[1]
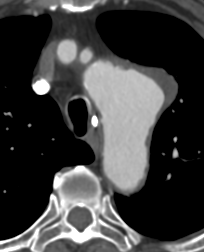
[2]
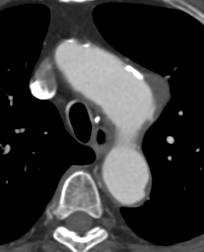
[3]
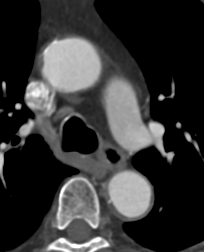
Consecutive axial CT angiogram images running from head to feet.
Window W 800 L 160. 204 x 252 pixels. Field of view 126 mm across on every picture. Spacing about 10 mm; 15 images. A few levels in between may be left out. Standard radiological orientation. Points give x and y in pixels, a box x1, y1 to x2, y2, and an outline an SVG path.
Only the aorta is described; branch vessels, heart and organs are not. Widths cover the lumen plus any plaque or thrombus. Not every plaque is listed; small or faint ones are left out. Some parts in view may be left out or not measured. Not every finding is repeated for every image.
Image 2. Aortic arch outline M68 36L89 41L141 72L159 75L167 84L168 97L163 108L141 138V155L149 174V193L137 205L115 201L101 182V162L110 132L105 121L92 120L88 116L87 102L57 65L56 49Z: partly aneurysmal, cut lengthwise, about 39 mm wide. Lumen: (x=116, y=91). Non-calcified plaque or thrombus: (x=113, y=135); (x=159, y=89). Wall calcification: (x=86, y=45); (x=97, y=119); (x=129, y=68).
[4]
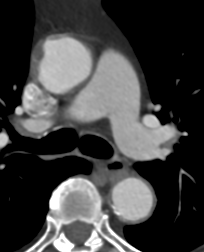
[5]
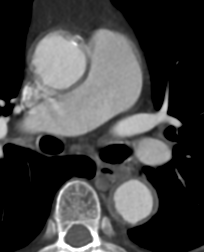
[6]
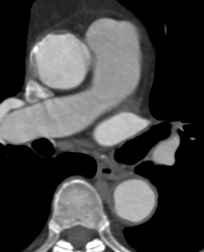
Image 5. Ascending aorta outline M50 29L68 31L76 35L88 47V56L82 75L68 87L58 90L44 88L31 71L28 63V51L31 43L37 35Z: borderline calibre; not dissected or narrowed, 38 x 37 mm. Non-calcified plaque or thrombus: (x=33, y=45), along the right anterior wall. Wall calcification: (x=74, y=43), on the left anterior side. Descending thoracic aorta outline M129 180H138L148 184L156 194V210L145 221H120L109 210L108 197L111 190L117 184Z: not aneurysmal, dissected or narrowed, about 29 mm across. Lumen: (x=133, y=200). Non-calcified plaque or thrombus: (x=113, y=211), along the right wall; (x=155, y=203), on the left side.
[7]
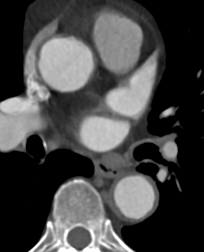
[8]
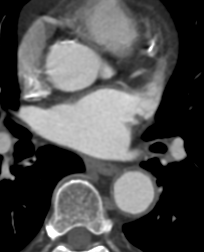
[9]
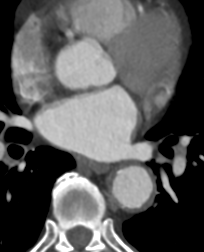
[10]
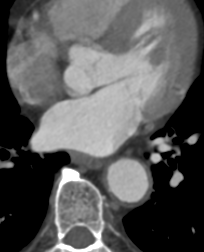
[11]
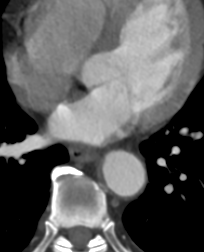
Image 11. Descending thoracic aorta outline M116 149H125L133 152L139 158L143 169V183L131 195H120L109 189L102 182L99 175V166L102 159L109 152Z: not aneurysmal, dissected or narrowed, measuring 30 by 27 mm.
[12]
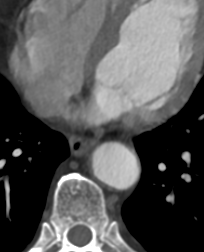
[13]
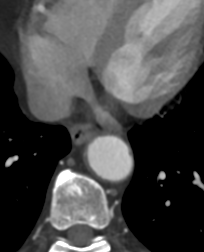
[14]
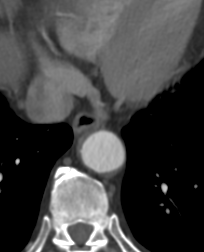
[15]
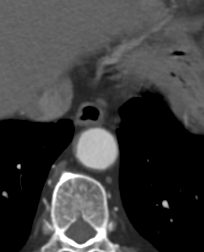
Image 15. Descending thoracic aorta outline M86 128L103 129L112 136L115 142V158L105 168L86 166L73 154V139L81 130Z: no aneurysm, dissection or stenosis, 29 x 25 mm. Non-calcified plaque or thrombus: (x=75, y=141), along the right wall.
Conclusion:
Aneurysm of the aortic arch, seen from images 1 to 2. Mild dilatation of the descending thoracic aorta, seen on image 10. Borderline calibre of the ascending aorta, seen from images 3 to 6. Calcified and non-calcified wall material.